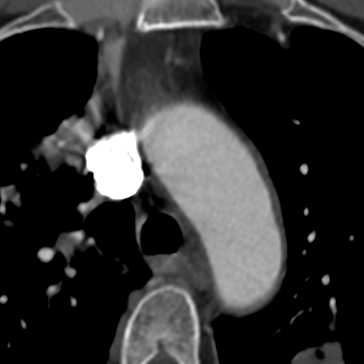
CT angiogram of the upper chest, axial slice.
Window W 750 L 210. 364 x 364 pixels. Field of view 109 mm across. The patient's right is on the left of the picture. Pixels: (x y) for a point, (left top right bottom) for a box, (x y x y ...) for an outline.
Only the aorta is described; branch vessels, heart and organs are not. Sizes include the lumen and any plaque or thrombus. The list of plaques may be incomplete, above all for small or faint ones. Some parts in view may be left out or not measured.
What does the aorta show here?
Aortic arch outline (174 108 199 108 224 126 246 151 266 189 273 225 280 238 280 267 271 287 248 303 229 303 220 294 202 233 173 198 140 140 140 130 151 117): single lumen, without aneurysm or stenosis, cut lengthwise, about 25 mm wide.